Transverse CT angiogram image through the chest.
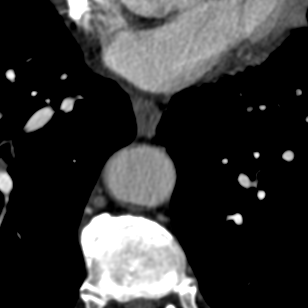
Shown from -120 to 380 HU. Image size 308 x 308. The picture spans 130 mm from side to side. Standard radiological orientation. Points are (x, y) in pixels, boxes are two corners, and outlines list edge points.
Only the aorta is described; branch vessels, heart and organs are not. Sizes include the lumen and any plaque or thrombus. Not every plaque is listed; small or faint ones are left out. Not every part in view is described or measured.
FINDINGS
Descending aorta outline (139, 146) (158, 149) (173, 167) (174, 181) (171, 191) (155, 205) (118, 199) (107, 183) (107, 165) (110, 160) (123, 149): no aneurysm, dissection or stenosis, 29 x 25 mm.
IMPRESSION
No aneurysm, dissection or stenosis here.